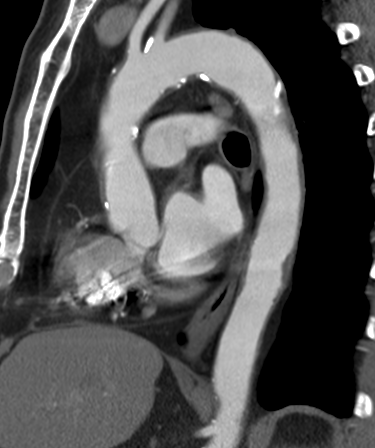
Oblique sagittal (candy-cane) CT angiography reformat of the thoracic aorta.
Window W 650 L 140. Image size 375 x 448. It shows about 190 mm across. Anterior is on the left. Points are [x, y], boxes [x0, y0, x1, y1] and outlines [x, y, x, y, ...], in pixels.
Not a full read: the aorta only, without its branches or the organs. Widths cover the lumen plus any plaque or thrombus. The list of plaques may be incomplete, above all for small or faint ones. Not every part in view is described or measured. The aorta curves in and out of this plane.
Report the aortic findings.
Aorta from the ascending part to the diaphragm [102, 31, 299, 447]: single lumen, without aneurysm or stenosis, up to about 24 mm wide on this picture. Non-calcified wall material: outline [281, 104, 287, 105, 286, 109, 293, 122, 292, 125, 280, 124]. Calcified plaque: [135, 130]; [149, 43]; [183, 80]; [204, 77]; [278, 88].